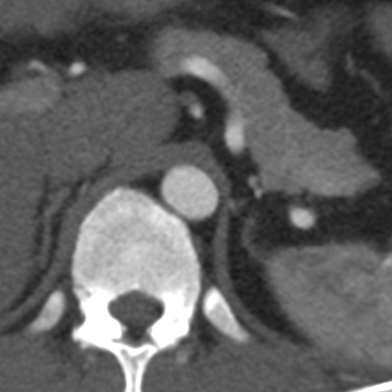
Transverse CT angiography image through the aorta.
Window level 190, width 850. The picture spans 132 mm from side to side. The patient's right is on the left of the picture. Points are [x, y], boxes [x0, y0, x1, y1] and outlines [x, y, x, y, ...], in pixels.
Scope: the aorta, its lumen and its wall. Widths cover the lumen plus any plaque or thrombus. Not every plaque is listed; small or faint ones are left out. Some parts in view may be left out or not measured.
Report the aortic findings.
Aorta: [163, 166, 215, 217]
- finding: no aneurysm, dissection or stenosis
- size: measuring 20 by 16 mm